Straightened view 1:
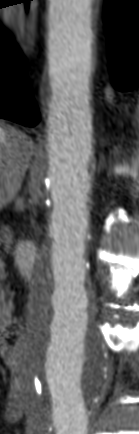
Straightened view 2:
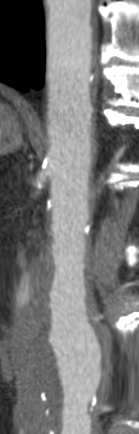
Straightened (curved planar) CT angiogram reformats of the aorta in two planes at right angles.
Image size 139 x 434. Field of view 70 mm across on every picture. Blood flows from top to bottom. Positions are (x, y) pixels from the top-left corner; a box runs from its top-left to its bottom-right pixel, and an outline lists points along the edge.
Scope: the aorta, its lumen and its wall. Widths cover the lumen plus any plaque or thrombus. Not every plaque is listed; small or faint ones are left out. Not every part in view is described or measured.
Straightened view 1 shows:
Aorta from the descending thoracic part to the abdominal part (44, 0)-(96, 292): not aneurysmal, dissected or narrowed, greatest width here about 21 mm. Non-calcified plaque or thrombus: (48, 89); (48, 101); (52, 281). Wall calcification: (47, 182); (48, 202).
Abdominal aorta (34, 283)-(107, 433): aneurysmal, greatest width here about 35 mm. Contrast-filled lumen: outline (77, 290) (84, 290) (87, 301) (86, 329) (82, 340) (83, 351) (79, 378) (80, 395) (87, 416) (86, 433) (56, 433) (52, 417) (52, 394) (45, 365) (48, 347) (52, 340) (51, 325) (55, 313) (52, 297) (54, 292), near 240 HU. Non-calcified plaque or thrombus: outline (48, 329) (51, 340) (47, 347) (44, 365) (52, 402) (52, 420) (50, 421) (47, 419) (49, 416) (45, 415) (41, 381) (35, 374) (34, 367) (37, 358) (34, 353) (39, 343) (45, 340) (42, 335); outline (49, 286) (55, 287) (51, 297) (54, 313) (51, 324) (47, 327) (45, 317) (49, 309) (47, 296); outline (88, 302) (91, 303) (90, 315) (94, 319) (91, 331) (102, 340) (100, 347) (102, 348) (101, 355) (104, 357) (104, 366) (101, 376) (106, 379) (103, 387) (104, 394) (92, 398) (91, 401) (94, 404) (91, 410) (86, 410) (84, 407) (80, 387). Wall calcification: (38, 385).
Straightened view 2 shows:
Aorta from the descending thoracic part to the abdominal part (40, 0)-(95, 294): single lumen, without aneurysm or stenosis, greatest width here about 22 mm. Non-calcified plaque or thrombus: (86, 275). Wall calcification: (45, 163); (49, 204); (91, 78).
Abdominal aorta (31, 282)-(104, 433): aneurysmal dilatation, up to about 34 mm wide on this picture. Contrast-filled lumen: (76, 351). Non-calcified plaque or thrombus: (47, 374); (89, 314). Wall calcification: (43, 396); (51, 433); (94, 401).
Summary:
Aneurysm of the abdominal aorta. Calcified and non-calcified wall material.